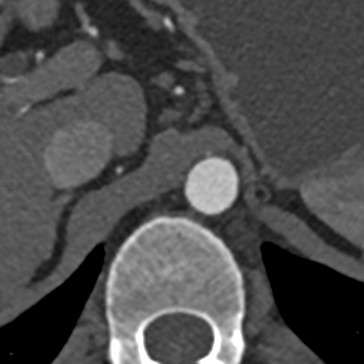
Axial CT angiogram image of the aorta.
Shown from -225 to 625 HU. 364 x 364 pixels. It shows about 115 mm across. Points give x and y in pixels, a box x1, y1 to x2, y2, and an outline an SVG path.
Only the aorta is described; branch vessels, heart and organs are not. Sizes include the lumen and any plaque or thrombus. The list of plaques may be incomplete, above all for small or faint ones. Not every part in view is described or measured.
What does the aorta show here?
Aorta x1=186 y1=159 x2=236 y2=213: unremarkable, measuring 18 by 16 mm. Contrast-filled lumen: about 390 HU.